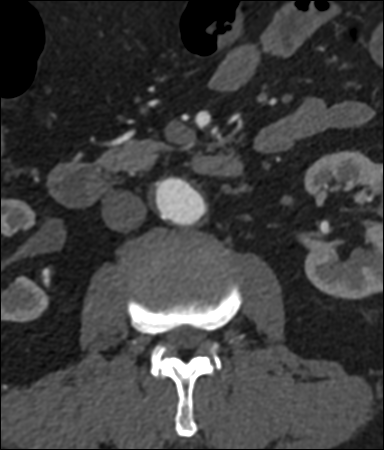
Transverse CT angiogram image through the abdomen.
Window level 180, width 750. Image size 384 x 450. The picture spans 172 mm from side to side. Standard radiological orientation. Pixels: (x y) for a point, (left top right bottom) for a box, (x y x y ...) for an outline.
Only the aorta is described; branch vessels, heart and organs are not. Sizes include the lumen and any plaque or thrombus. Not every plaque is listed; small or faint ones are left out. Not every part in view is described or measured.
Findings:
Abdominal aorta (149 179 209 225): single lumen, without aneurysm or stenosis, about 20 mm wide, cut at a slant. Contrast-filled lumen: outline (166 179 182 180 201 196 204 212 191 224 174 222 168 218 166 212 159 210 156 189), near 340 HU. Non-calcified plaque or thrombus: (152 200), along the right wall; (196 187), on the left anterior side; (202 219), on the left posterior side.
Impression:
No aneurysm, dissection or stenosis here. Non-calcified plaque or thrombus.